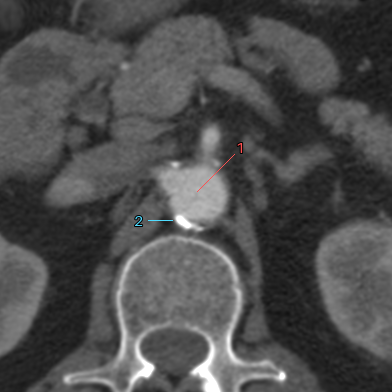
Axial CT angiogram image of the aorta.
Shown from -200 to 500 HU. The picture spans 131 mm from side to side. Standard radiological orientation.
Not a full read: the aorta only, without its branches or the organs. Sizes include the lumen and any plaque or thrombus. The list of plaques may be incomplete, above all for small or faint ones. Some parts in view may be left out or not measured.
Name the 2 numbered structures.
1. Lumen of the aorta.
2. Calcified plaque in the aorta.
No aneurysm, dissection or stenosis here. Atherosclerosis, with calcified plaque.